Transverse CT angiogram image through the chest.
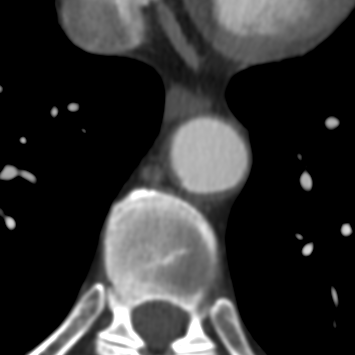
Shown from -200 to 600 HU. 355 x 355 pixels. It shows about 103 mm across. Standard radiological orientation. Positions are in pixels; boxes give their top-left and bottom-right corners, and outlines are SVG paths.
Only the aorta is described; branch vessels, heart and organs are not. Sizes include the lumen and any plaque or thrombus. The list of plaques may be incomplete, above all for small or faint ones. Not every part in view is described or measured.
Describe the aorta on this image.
Descending thoracic aorta outline M195 118L220 120L244 144L246 179L230 195L204 198L185 193L164 172V139L178 125Z: no aneurysm, dissection or stenosis, diameter about 25 mm. Non-calcified wall material: outline M168 136L172 137L170 165L179 178L177 185L162 167V144Z, on the right side.